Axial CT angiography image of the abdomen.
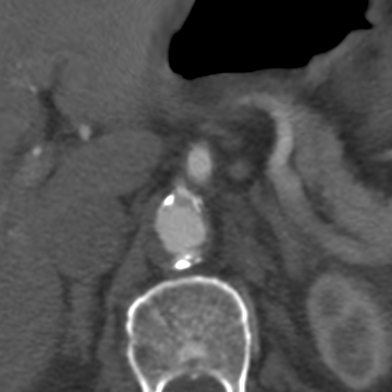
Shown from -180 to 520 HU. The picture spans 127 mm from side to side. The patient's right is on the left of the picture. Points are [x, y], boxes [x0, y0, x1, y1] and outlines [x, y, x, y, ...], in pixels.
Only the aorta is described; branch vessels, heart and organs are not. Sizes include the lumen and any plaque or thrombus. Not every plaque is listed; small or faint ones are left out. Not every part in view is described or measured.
Aorta:
Abdominal aorta [145, 188, 216, 270]: non-enhancing wall thickening beside the lumen, diameter about 24 mm. Lumen: outline [161, 205, 189, 207, 193, 211, 195, 206, 200, 208, 196, 214, 204, 226, 204, 238, 191, 247, 197, 250, 196, 254, 186, 250, 175, 256, 165, 246, 157, 230], taking 45% of the vessel's area, near 250 HU. Wall thickening: outline [153, 211, 158, 212, 156, 230, 175, 257, 168, 266, 151, 255, 145, 241, 145, 228], on the right posterior side; outline [202, 209, 210, 214, 216, 228, 216, 241, 210, 254, 198, 249, 205, 238, 205, 226, 199, 216], on the left side. Calcified plaque: [169, 200], on the anterior side; [182, 264], along the posterior wall.
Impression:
Non-enhancing wall thickening of the abdominal aorta. Calcified plaque.